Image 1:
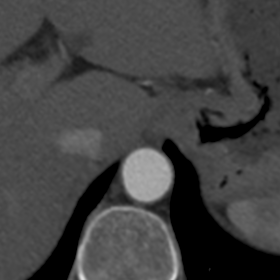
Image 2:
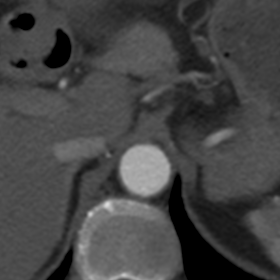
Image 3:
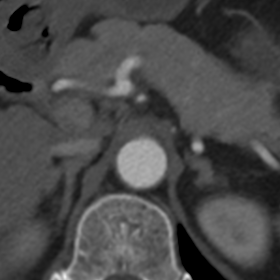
Consecutive axial CT angiogram images running from head to feet.
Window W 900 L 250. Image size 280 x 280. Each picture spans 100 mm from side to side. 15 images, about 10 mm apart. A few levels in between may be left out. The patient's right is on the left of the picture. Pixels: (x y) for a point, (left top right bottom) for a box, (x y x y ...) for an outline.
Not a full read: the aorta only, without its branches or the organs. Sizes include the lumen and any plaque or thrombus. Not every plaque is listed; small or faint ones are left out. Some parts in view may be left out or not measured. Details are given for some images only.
Image 1. Aorta (122 148 170 200): not aneurysmal, dissected or narrowed, about 18 mm across.
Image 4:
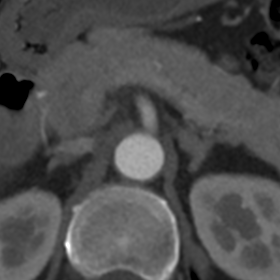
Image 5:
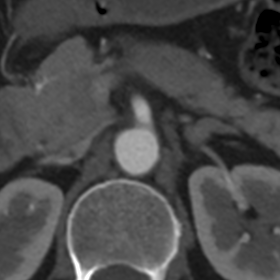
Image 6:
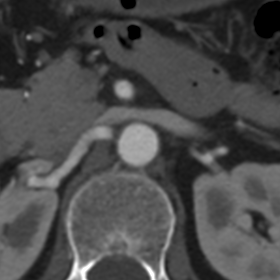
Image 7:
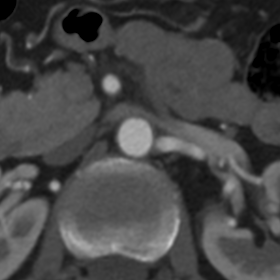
Image 7. Abdominal aorta (118 118 151 155): no aneurysm, dissection or stenosis, diameter about 13 mm.
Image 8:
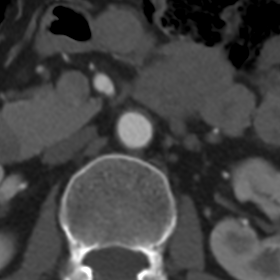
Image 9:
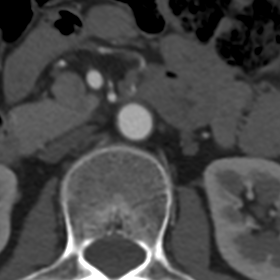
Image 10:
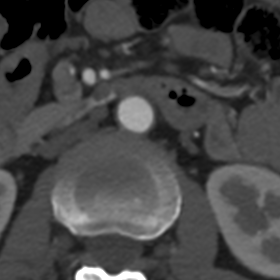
Image 9. Abdominal aorta (118 105 151 138): no aneurysm, dissection or stenosis, diameter about 12 mm.
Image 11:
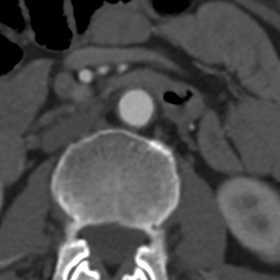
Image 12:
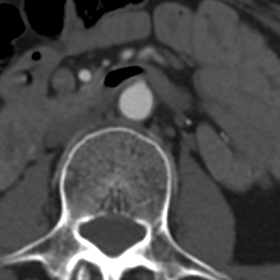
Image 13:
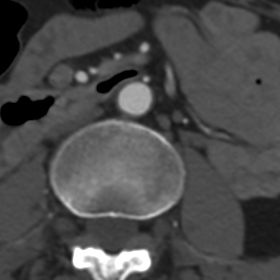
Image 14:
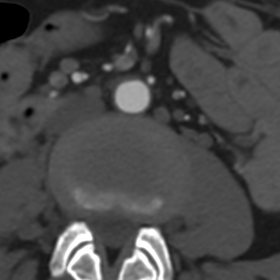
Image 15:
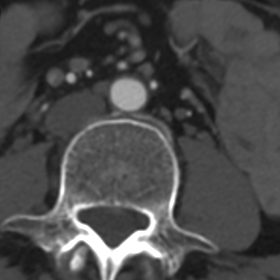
Image 15. Abdominal aorta (111 79 146 110): single lumen, without aneurysm or stenosis, measuring 13 by 11 mm.
IMPRESSION
No aneurysm, dissection or stenosis on these images.